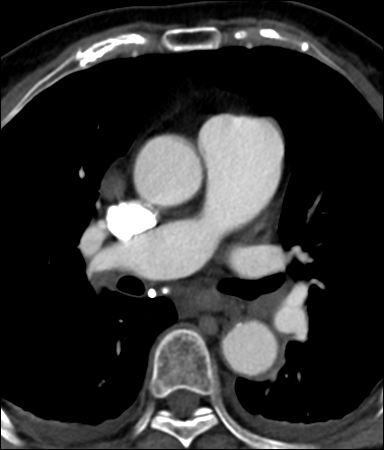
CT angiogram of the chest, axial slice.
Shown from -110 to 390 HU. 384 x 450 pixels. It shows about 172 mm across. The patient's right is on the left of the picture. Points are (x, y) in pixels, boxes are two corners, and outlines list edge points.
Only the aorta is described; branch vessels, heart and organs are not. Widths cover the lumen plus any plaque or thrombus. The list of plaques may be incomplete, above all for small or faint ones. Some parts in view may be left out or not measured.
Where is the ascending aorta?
Outline (164, 135) (182, 138) (200, 155) (201, 181) (195, 193) (182, 203) (156, 207) (137, 191) (135, 164) (143, 147) (153, 138).
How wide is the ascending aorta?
Measuring 33 by 30 mm.
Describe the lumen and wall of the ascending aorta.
Patent lumen: near 260 HU.
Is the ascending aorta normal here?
No aneurysm, dissection or stenosis.
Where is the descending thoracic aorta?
Outline (246, 315) (263, 318) (276, 331) (279, 342) (278, 354) (273, 364) (263, 372) (253, 375) (240, 374) (231, 369) (222, 359) (219, 348) (225, 327) (236, 318).
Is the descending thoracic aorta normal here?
No aneurysm, dissection or stenosis.
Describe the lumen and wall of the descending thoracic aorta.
Patent lumen: near 240 HU. Non-calcified plaque or thrombus: outline (246, 315) (252, 315) (254, 320) (239, 321) (235, 327) (222, 335) (231, 321), on the right anterior side, about 50 HU.
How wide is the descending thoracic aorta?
About 27 mm across.